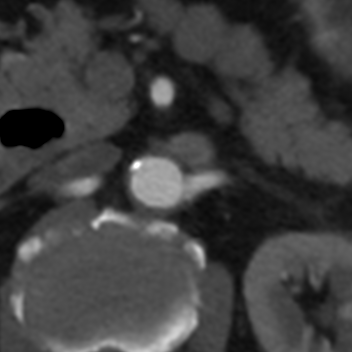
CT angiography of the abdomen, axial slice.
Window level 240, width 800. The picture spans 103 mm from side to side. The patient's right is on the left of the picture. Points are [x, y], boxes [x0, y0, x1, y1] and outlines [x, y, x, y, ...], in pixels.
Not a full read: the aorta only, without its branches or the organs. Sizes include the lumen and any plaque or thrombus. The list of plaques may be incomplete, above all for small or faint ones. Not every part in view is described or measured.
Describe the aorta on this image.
[{"segment": "abdominal aorta", "location": "[128, 157, 191, 209]", "finding": "no aneurysm, dissection or stenosis", "size": "short axis about 15 mm (oblique cut)", "calcified plaque": "[136, 165], on the right anterior side"}]